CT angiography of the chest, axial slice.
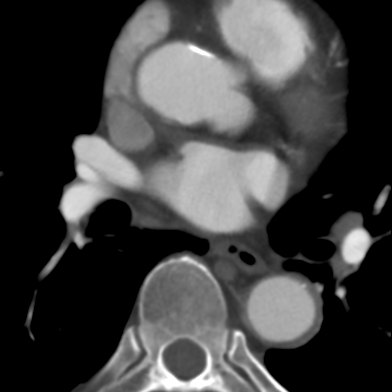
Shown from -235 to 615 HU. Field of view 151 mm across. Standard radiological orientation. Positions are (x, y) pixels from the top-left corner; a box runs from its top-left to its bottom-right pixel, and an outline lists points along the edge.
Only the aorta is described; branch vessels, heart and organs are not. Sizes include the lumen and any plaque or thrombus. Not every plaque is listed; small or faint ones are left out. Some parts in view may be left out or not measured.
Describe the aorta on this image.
Proximal ascending aorta (138, 40)-(249, 128): no dissection or stenosis seen; the true width is hard to judge on this cut, short axis about 31 mm (oblique cut). Calcified plaque: (195, 49), along the anterior wall.
Descending aorta (243, 271)-(320, 348): not aneurysmal, dissected or narrowed, 30 x 30 mm. Lumen: outline (279, 277) (302, 285) (313, 301) (311, 324) (288, 340) (265, 338) (253, 326) (248, 314) (248, 303) (253, 291) (265, 280), about 330 HU. Non-calcified plaque or thrombus: outline (275, 271) (295, 273) (305, 281) (299, 283) (283, 276) (259, 280), along the anterior wall; (292, 343), along the posterior wall.